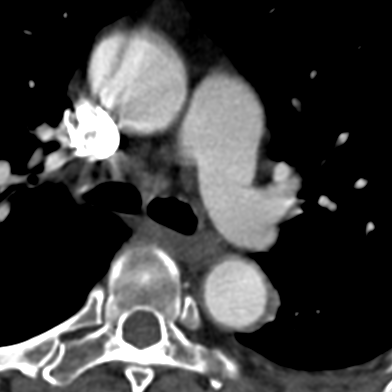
Transverse CT angiography image through the chest.
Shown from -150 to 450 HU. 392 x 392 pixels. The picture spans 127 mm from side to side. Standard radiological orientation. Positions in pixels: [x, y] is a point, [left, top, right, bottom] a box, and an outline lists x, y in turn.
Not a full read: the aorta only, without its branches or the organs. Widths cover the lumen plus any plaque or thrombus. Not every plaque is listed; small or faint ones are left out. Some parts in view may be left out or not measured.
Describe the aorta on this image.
Ascending aorta outline [132, 33, 158, 37, 180, 64, 182, 74, 182, 102, 178, 110, 163, 127, 151, 131, 125, 125, 99, 100, 91, 81, 91, 62, 97, 47, 109, 37]: not aneurysmal, dissected or narrowed, 34 x 28 mm.
Descending thoracic aorta outline [223, 262, 252, 266, 265, 287, 263, 312, 246, 325, 227, 325, 219, 321, 206, 304, 206, 281]: not aneurysmal, dissected or narrowed, 22 x 20 mm. Patent lumen: near 330 HU.